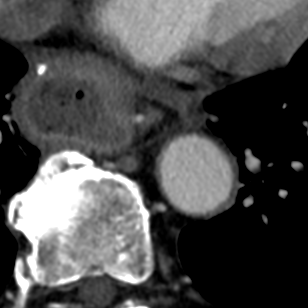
Transverse CT angiogram image through the chest.
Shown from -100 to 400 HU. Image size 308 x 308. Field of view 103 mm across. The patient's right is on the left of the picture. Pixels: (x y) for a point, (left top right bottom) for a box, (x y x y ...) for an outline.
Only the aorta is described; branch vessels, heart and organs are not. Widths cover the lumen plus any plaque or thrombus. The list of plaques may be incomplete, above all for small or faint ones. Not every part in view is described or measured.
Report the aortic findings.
Descending aorta outline (180 137 209 141 229 163 229 195 212 210 187 212 164 191 160 173 162 153): no aneurysm, dissection or stenosis, measuring 27 by 23 mm. Lumen: about 210 HU.